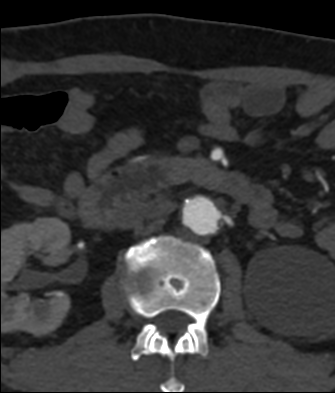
CT angiography of the abdomen, axial slice.
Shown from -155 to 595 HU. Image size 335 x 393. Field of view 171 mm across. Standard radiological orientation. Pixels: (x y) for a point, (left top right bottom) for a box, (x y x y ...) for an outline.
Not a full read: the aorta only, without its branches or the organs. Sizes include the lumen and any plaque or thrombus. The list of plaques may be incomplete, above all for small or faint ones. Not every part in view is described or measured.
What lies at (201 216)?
Patent lumen of the abdominal aorta.
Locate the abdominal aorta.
Outline (196 197 209 200 222 213 222 219 213 232 195 232 183 221 183 204 188 199).
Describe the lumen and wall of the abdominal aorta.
Patent lumen: about 370 HU. Wall calcification: (187 201), on the right anterior side.
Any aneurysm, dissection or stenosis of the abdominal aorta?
Single lumen, without aneurysm or stenosis.
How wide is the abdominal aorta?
Measuring 21 by 18 mm.